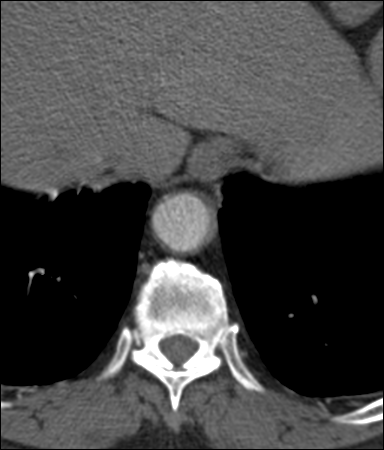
Axial CT angiogram image of the chest.
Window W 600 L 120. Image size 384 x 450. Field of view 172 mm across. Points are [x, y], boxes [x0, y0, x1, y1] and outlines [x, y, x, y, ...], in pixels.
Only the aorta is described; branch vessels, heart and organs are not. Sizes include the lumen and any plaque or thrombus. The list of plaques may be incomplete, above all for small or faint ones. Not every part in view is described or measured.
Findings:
Descending thoracic aorta [155, 195, 206, 249]: no aneurysm, dissection or stenosis, diameter about 24 mm.
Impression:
No aneurysm, dissection or stenosis here.